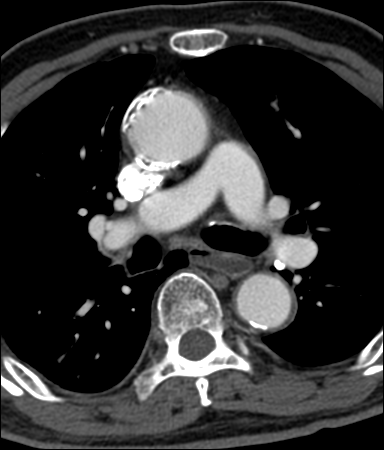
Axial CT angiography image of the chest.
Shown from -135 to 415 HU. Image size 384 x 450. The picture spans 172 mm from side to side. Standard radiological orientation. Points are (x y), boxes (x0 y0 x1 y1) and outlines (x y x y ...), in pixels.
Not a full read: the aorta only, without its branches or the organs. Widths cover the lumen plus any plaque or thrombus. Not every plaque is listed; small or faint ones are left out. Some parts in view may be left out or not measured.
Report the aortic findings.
[{"segment": "ascending aorta", "location": "(122 87 206 173)", "finding": "borderline in width, below aneurysm size; no dissection or stenosis", "size": "38 x 36 mm", "patent lumen": "outline (166 92 181 92 191 96 200 107 206 123 203 146 185 161 159 161 150 158 143 152 135 152 133 142 129 140 129 129 132 128 132 122 136 121 135 116 141 113 141 108 148 104 154 95), about 270 HU", "calcified plaque": "(125 126), along the right wall; (139 105), on the right anterior side; (141 164), on the posterior side"},
{"segment": "descending thoracic aorta", "location": "(237 275 290 329)", "finding": "not aneurysmal, dissected or narrowed", "size": "measuring 25 by 24 mm", "calcified plaque": "(254 324), along the posterior wall"}]